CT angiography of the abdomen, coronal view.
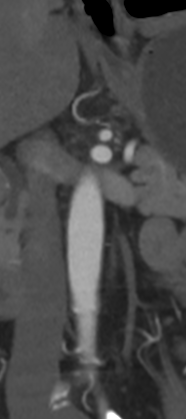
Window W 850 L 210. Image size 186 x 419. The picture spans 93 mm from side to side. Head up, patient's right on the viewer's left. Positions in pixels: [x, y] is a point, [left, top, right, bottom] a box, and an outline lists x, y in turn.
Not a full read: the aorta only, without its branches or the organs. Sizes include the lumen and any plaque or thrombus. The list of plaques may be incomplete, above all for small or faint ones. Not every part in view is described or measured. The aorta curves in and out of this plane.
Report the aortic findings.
Abdominal aorta [70, 183, 101, 334]: single lumen, without aneurysm or stenosis, greatest width here about 16 mm.